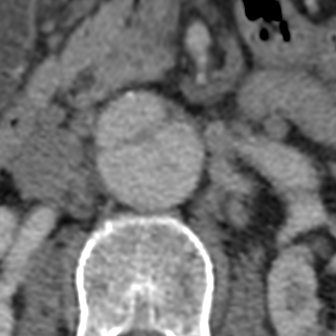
CT angiogram of the abdomen, axial slice.
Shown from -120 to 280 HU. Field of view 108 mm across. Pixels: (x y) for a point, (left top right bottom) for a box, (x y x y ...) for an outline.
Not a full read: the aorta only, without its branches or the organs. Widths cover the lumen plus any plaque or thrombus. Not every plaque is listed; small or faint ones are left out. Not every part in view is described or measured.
FINDINGS
Abdominal aorta (98 94 213 207): dissected, with a true and a false lumen, measuring 39 by 32 mm. True lumen: outline (140 94 149 94 161 104 161 122 123 137 120 144 113 147 114 152 99 164 98 157 106 149 98 144 98 131 104 126 100 117 108 109 114 111 114 103 121 98 132 102 138 100), on the right anterior side, near 120 HU. False lumen: (157 185), on the left posterior side, about 130 HU.
Conclusion:
Dissection of the abdominal aorta.